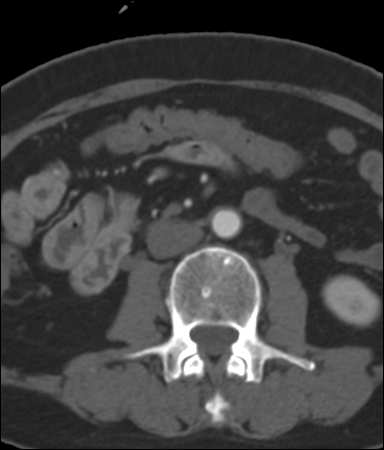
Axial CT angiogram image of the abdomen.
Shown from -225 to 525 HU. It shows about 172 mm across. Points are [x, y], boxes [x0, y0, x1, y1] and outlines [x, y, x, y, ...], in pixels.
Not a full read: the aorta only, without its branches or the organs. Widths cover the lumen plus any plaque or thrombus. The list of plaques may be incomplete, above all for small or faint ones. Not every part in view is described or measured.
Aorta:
Abdominal aorta [213, 212, 239, 236]: normal, 12 x 11 mm.
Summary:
Normal aorta here.